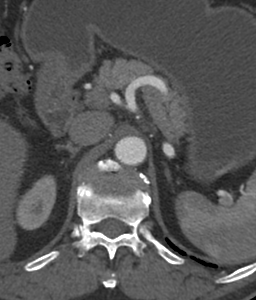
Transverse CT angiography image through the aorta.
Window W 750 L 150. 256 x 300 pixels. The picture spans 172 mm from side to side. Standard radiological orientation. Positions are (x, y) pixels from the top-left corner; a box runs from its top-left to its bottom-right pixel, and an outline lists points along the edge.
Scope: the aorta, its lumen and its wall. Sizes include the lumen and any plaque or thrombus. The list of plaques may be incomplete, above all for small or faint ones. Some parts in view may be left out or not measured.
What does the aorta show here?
Aorta (116, 137)-(145, 163): single lumen, without aneurysm or stenosis, measuring 20 by 18 mm.